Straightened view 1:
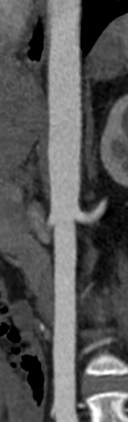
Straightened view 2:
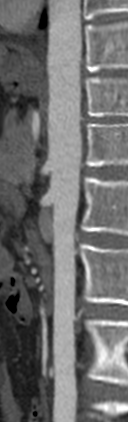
Straightened (curved planar) CT angiography reformats of the aorta in two planes at right angles.
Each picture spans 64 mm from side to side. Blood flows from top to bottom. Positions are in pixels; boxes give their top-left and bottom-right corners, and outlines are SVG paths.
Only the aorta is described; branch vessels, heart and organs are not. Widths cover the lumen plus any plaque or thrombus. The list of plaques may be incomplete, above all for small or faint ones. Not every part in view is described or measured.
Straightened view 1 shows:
Aorta from the descending thoracic part to the abdominal part x1=49 y1=0 x2=79 y2=421: unremarkable, up to about 15 mm wide on this picture.
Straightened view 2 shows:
Aorta from the descending thoracic part to the abdominal part x1=43 y1=0 x2=80 y2=421: normal, up to about 16 mm wide on this picture.
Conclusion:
Normal aorta here.